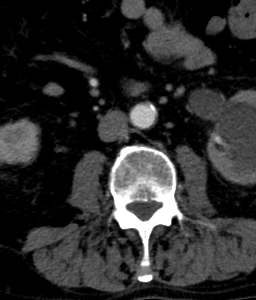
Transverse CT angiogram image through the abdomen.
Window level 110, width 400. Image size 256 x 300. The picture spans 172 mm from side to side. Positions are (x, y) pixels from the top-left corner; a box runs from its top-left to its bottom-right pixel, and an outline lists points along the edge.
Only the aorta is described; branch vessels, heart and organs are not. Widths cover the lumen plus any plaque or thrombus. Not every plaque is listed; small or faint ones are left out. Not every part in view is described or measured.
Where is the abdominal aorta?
(131, 103)-(156, 126).
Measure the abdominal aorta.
Diameter about 17 mm.
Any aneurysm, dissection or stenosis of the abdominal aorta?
No aneurysm, dissection or stenosis.
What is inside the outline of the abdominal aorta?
Contrast-filled lumen: near 200 HU. Wall calcification: (152, 107), on the left anterior side.